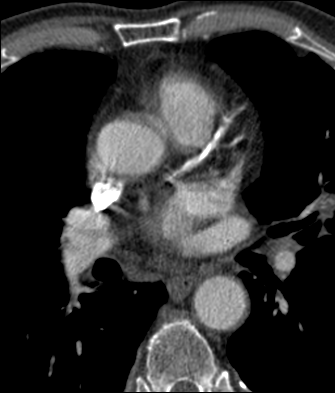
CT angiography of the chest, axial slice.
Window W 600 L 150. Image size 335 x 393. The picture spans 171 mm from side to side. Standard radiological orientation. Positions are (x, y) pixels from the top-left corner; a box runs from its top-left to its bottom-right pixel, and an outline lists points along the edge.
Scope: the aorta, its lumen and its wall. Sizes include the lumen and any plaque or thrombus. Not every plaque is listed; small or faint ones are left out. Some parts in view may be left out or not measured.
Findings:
Descending thoracic aorta outline (212, 278) (232, 280) (240, 287) (244, 296) (244, 308) (241, 315) (227, 328) (212, 328) (207, 325) (195, 308) (195, 298) (200, 286): single lumen, without aneurysm or stenosis, 26 x 26 mm.
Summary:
No aneurysm, dissection or stenosis here.